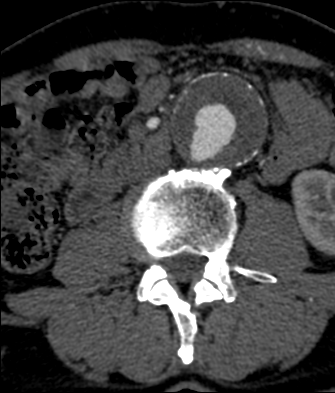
Axial CT angiography image of the abdomen.
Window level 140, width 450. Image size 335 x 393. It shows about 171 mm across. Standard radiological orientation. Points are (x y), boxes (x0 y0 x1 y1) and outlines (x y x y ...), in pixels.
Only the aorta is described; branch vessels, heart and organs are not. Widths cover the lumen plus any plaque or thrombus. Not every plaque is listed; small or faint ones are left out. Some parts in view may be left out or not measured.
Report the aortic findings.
Abdominal aorta: (173 72 265 168)
- finding: aneurysmal
- size: diameter about 49 mm
- patent lumen: outline (208 105 224 106 232 115 235 126 228 142 223 144 213 156 198 160 193 158 191 153 194 132 198 128 195 118 199 110), on the right posterior side, near 220 HU
- non-calcified wall material: (244 109), near 40 HU